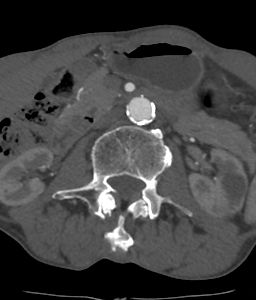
Transverse CT angiogram image through the abdomen.
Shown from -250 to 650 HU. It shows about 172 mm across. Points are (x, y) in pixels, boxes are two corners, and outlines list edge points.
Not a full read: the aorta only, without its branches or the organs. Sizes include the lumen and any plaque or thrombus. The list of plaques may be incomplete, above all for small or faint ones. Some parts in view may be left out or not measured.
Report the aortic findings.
Abdominal aorta: outline (140, 96) (144, 96) (149, 102) (154, 104) (154, 116) (149, 122) (134, 124) (127, 117) (125, 107) (134, 98)
- finding: no aneurysm, dissection or stenosis
- size: about 20 mm across
- contrast-filled lumen: outline (134, 98) (145, 98) (149, 102) (150, 116) (148, 118) (136, 120) (131, 116) (128, 105)
- calcified plaque: (140, 123), on the posterior side